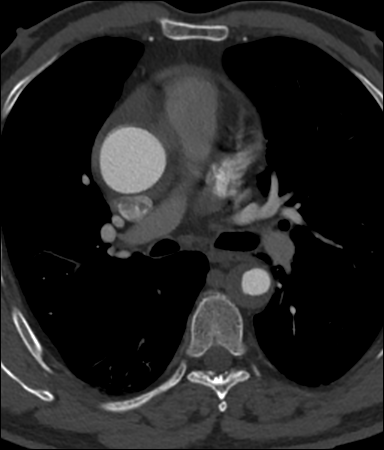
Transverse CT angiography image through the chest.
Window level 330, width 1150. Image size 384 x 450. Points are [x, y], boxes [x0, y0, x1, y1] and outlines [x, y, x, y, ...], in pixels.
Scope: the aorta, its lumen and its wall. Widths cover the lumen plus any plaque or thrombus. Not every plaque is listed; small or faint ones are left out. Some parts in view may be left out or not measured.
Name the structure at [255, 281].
True lumen of the descending thoracic aorta.
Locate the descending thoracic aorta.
[230, 264, 269, 306].
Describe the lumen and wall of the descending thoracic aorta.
True lumen: [255, 281], on the left anterior side. False lumen: [238, 294], along the right posterior wall, near 50 HU.
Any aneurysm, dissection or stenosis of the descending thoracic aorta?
Dissection, with two lumens.